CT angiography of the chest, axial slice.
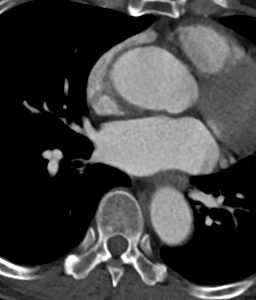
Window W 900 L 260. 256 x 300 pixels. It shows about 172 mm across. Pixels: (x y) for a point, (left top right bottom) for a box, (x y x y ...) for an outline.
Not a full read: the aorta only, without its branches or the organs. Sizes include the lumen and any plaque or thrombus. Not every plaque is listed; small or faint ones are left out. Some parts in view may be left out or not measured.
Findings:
Descending thoracic aorta (151 188 190 243): single lumen, without aneurysm or stenosis, about 26 mm wide, cut at a slant.
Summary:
No aneurysm, dissection or stenosis here.